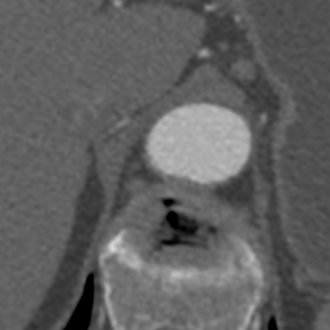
Transverse CT angiography image through the aorta.
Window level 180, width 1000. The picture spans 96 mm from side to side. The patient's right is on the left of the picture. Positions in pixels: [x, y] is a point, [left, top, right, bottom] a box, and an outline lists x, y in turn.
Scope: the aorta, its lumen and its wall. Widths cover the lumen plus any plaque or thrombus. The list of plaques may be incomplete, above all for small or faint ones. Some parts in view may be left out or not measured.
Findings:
Aorta outline [183, 106, 216, 106, 244, 122, 249, 132, 249, 150, 234, 174, 218, 181, 193, 181, 188, 176, 168, 174, 153, 162, 149, 136, 165, 115]: single lumen, without aneurysm or stenosis, about 22 mm wide, cut at a slant.
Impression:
No aneurysm, dissection or stenosis here.